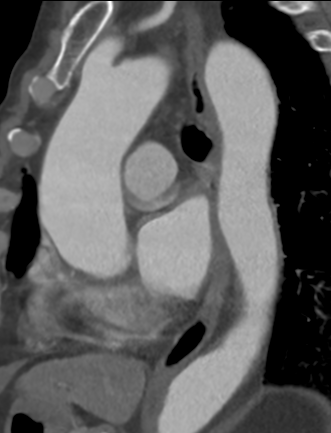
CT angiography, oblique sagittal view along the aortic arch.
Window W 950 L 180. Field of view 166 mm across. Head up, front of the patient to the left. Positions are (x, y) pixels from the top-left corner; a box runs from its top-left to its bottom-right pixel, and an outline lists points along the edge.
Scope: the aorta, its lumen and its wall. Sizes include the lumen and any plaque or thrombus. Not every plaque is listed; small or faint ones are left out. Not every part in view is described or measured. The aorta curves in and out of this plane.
Aorta:
Ascending aorta (39, 57)-(168, 260): mild dilatation, greatest width here about 41 mm.
Aorta from the descending thoracic part to the diaphragm outline (220, 42) (246, 49) (266, 72) (273, 94) (274, 123) (264, 172) (275, 236) (275, 284) (258, 349) (226, 401) (194, 432) (158, 432) (172, 380) (198, 357) (220, 347) (245, 317) (247, 307) (242, 279) (218, 216) (224, 135) (206, 85) (205, 67): no aneurysm, dissection or stenosis, up to about 30 mm wide on this picture.
IMPRESSION
Mild dilatation of the ascending aorta.